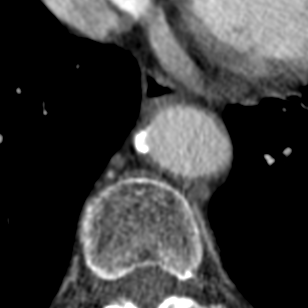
Axial CT angiography image of the chest.
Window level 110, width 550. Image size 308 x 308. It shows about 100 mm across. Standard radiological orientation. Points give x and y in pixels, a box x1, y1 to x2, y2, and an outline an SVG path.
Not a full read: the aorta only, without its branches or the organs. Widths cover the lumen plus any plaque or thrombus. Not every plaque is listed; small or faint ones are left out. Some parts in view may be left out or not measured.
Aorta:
Descending thoracic aorta x1=133 y1=106 x2=227 y2=181: not aneurysmal, dissected or narrowed, short axis about 24 mm (oblique cut). Patent lumen: outline M177 106L208 116L227 141V158L214 171L183 175L163 167L152 156L154 143L148 141L150 124L161 110Z. Wall calcification: (x=140, y=137), on the right side.
Summary:
No aneurysm, dissection or stenosis here. Atherosclerosis, with aortic wall calcification.